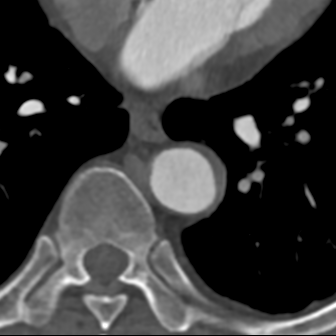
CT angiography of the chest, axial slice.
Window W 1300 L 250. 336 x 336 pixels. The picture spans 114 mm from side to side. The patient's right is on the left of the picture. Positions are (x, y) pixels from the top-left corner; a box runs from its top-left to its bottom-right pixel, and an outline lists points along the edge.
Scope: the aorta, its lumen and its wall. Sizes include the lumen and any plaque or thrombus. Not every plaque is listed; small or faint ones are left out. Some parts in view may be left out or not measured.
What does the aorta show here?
Descending thoracic aorta: (152, 146)-(220, 212)
- finding: single lumen, without aneurysm or stenosis
- size: measuring 24 by 23 mm
- non-calcified plaque or thrombus: outline (196, 146) (214, 156) (220, 168) (219, 185) (213, 182) (213, 172) (207, 160) (195, 151), along the left anterior wall, about 50 HU